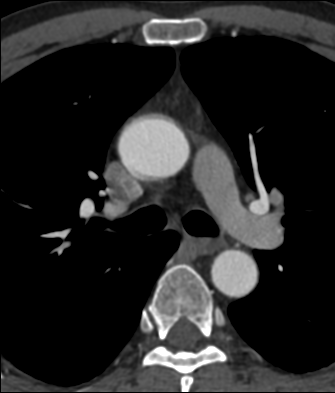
Transverse CT angiogram image through the chest.
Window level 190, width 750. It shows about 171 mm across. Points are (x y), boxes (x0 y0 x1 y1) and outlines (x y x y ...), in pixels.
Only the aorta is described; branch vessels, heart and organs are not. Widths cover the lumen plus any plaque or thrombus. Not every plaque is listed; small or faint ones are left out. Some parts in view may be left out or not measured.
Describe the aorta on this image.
Ascending aorta: (119 118 188 176)
- finding: no aneurysm, dissection or stenosis
- size: diameter about 33 mm
- patent lumen: near 360 HU
Descending aorta: (212 250 256 295)
- finding: not aneurysmal, dissected or narrowed
- size: 24 x 23 mm